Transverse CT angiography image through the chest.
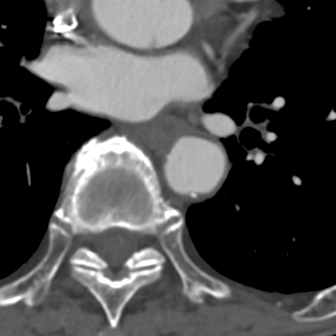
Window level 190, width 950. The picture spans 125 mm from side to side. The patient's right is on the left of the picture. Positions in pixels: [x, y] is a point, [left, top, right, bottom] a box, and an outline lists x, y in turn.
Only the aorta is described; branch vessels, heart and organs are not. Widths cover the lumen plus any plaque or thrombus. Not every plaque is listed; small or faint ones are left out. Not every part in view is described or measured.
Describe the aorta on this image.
Descending thoracic aorta: [162, 131, 224, 199]
- finding: not aneurysmal, dissected or narrowed
- size: measuring 26 by 23 mm
- contrast-filled lumen: [195, 165], about 380 HU
- non-calcified plaque or thrombus: outline [186, 131, 206, 133, 215, 142, 183, 137, 168, 152, 166, 146], along the anterior wall; [203, 194], on the posterior side